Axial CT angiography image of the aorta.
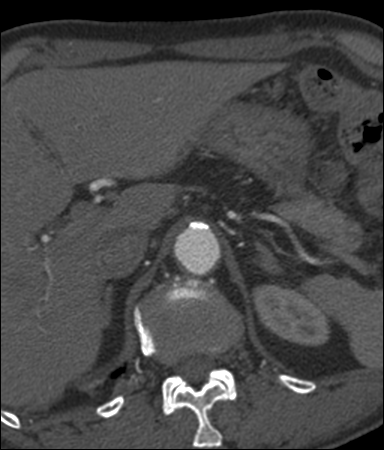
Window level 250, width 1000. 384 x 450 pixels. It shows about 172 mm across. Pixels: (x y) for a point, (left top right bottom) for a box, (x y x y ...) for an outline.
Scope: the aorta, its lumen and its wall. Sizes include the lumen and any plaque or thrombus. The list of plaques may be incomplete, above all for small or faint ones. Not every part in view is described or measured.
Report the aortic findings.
Aorta outline (188 222 206 224 221 237 224 257 221 264 209 275 188 275 174 261 174 240): not aneurysmal, dissected or narrowed, diameter about 24 mm. Patent lumen: outline (197 229 211 233 218 243 218 257 204 273 193 273 179 260 174 251 177 237 181 233). Non-calcified plaque or thrombus: (219 262), on the left posterior side, about 50 HU. Calcified plaque: (193 224), on the anterior side.